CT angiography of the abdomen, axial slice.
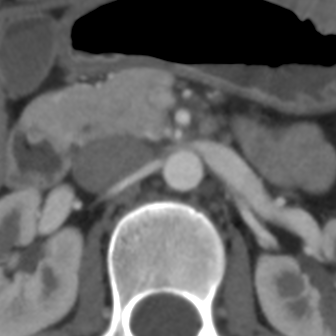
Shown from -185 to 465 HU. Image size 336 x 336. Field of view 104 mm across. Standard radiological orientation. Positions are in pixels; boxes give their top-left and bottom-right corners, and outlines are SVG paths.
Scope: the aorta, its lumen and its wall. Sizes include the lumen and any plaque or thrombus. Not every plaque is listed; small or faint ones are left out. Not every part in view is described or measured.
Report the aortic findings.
Abdominal aorta x1=164 y1=152 x2=200 y2=188: not aneurysmal, dissected or narrowed, about 12 mm across. Patent lumen: near 270 HU.